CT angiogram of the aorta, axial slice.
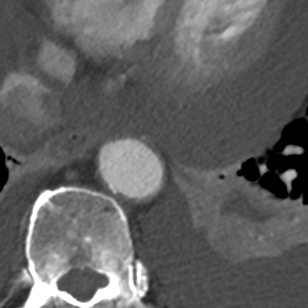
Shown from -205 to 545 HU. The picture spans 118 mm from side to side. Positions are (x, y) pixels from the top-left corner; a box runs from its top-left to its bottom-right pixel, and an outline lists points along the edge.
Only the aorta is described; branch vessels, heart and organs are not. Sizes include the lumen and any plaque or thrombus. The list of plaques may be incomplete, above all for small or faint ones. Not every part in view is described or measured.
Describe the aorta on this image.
Aorta: (101, 141)-(161, 196)
- finding: no aneurysm, dissection or stenosis
- size: measuring 25 by 21 mm